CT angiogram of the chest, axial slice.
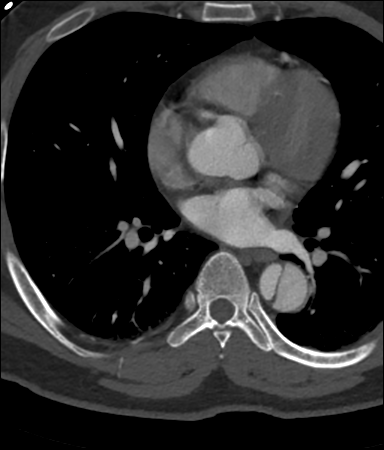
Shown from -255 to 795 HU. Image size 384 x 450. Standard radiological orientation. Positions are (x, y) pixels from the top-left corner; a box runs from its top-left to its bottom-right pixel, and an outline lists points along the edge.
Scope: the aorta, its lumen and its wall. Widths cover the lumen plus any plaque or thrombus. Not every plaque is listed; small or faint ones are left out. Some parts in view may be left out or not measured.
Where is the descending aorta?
(260, 264)-(306, 311).
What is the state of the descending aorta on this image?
Dissection, with two lumens.
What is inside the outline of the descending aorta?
True lumen: outline (272, 264) (279, 264) (281, 266) (279, 269) (278, 285) (275, 285) (274, 290) (276, 293) (270, 299) (266, 299) (260, 290) (260, 279) (263, 271), along the right wall. False lumen: (292, 289), along the left wall, about 360 HU.